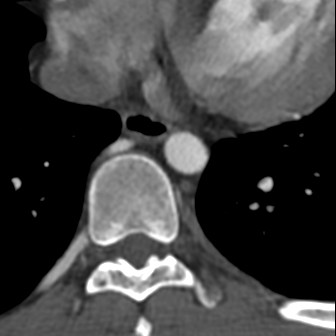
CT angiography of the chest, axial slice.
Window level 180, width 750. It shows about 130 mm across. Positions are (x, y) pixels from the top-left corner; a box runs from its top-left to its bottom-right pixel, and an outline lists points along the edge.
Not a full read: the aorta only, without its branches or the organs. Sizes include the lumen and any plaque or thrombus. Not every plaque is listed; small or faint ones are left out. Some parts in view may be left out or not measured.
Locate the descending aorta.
Outline (179, 133) (195, 137) (203, 147) (205, 162) (199, 169) (182, 170) (168, 160) (166, 142).
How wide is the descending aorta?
17 x 14 mm.
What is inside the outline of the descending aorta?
Patent lumen: near 360 HU.
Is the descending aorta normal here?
No aneurysm, dissection or stenosis.